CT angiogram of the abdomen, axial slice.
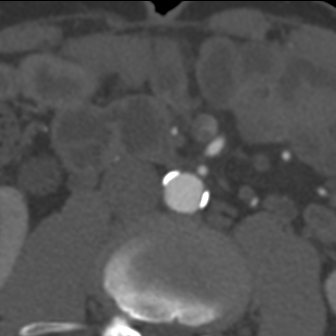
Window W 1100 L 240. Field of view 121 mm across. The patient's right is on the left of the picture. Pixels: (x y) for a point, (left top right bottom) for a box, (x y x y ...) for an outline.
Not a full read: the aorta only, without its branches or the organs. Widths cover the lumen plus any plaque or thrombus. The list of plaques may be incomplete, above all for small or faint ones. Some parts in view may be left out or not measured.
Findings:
Abdominal aorta outline (169 171 188 173 201 183 206 190 206 204 201 209 178 211 167 204 161 179): not aneurysmal, dissected or narrowed, about 14 mm wide, cut at a slant. Patent lumen: outline (180 173 193 175 201 183 193 211 178 211 167 204 165 188), near 410 HU. Wall calcification: (169 176), on the right anterior side; (205 197), on the left posterior side.
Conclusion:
No aneurysm, dissection or stenosis here. Atherosclerosis, with aortic wall calcification.